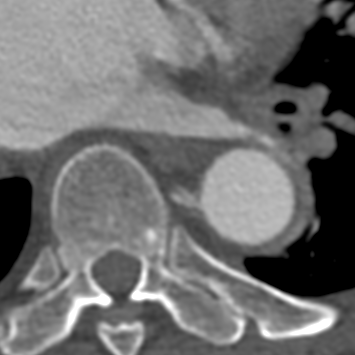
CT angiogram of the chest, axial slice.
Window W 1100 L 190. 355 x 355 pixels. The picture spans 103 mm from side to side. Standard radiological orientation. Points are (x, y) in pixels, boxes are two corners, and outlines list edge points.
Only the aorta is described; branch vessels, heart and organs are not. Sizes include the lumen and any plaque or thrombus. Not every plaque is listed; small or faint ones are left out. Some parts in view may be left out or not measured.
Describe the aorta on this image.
Descending aorta: (203, 151)-(291, 240)
- finding: not aneurysmal, dissected or narrowed
- size: measuring 27 by 25 mm